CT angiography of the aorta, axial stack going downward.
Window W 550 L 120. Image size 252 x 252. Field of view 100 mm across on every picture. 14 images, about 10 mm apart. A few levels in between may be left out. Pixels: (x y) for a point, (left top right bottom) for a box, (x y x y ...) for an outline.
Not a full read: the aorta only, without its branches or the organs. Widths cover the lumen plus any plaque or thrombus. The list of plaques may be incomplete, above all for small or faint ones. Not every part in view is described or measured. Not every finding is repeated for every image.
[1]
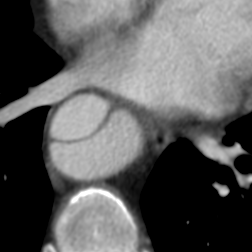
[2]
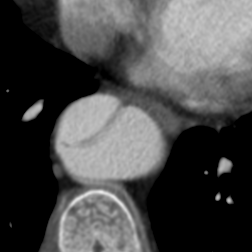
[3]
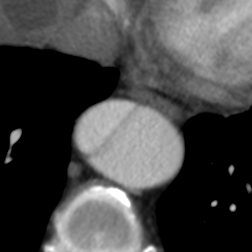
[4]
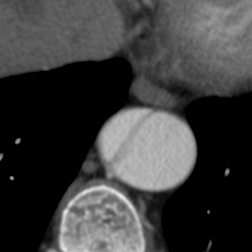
Image 4. Descending thoracic aorta outline (129 110 166 113 185 125 190 132 193 140 192 162 185 175 173 185 163 188 132 185 117 175 112 163 103 156 103 129 117 115): dissection, measuring 38 by 31 mm. True lumen: (116 133), on the right anterior side. False lumen: (160 153), along the left posterior wall, about 220 HU.
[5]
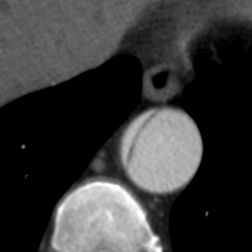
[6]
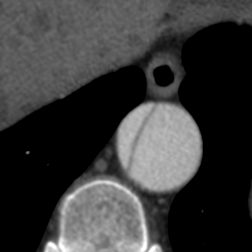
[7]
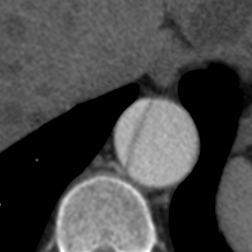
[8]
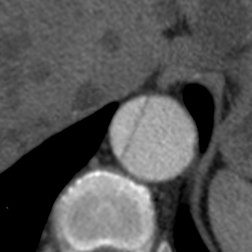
Image 6. Descending thoracic aorta outline (142 105 178 108 195 125 198 135 197 161 193 170 178 185 170 188 146 187 122 163 118 154 118 131 123 121): dissection, about 33 mm across. True lumen: (128 132), on the right anterior side. False lumen: (167 151), about 220 HU.
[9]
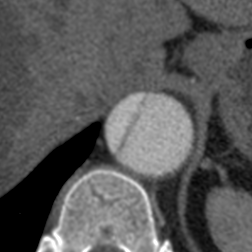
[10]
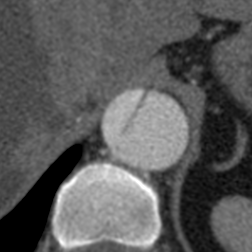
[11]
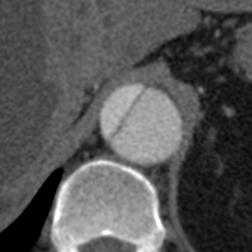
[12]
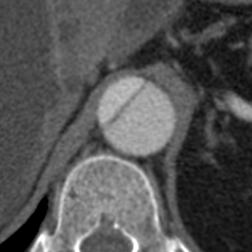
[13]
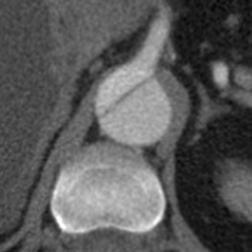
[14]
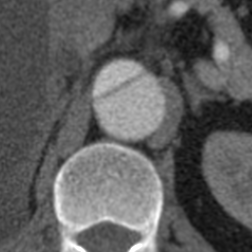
Image 11. Aorta outline (129 85 141 85 163 95 178 115 180 139 164 158 155 161 133 160 120 153 103 132 103 105 122 86): dissected, with a true and a false lumen, 33 x 28 mm. True lumen: (117 106), on the right anterior side. False lumen: (142 136), on the left posterior side, about 200 HU.
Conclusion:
Dissection of the descending thoracic aorta, seen from images 1 to 14, widest on image 2 (short axis about 34 mm).